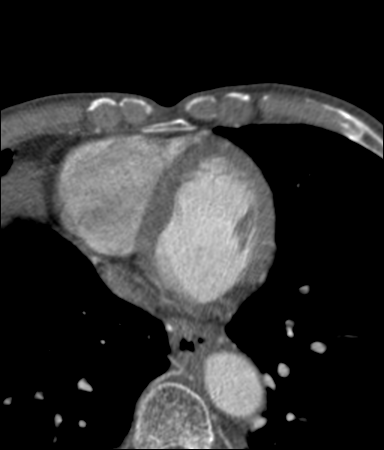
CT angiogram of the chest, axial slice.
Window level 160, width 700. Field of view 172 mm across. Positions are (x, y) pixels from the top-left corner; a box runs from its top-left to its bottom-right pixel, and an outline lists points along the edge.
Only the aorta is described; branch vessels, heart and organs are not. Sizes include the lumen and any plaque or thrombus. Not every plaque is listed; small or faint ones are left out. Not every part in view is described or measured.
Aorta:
Descending aorta (206, 354)-(260, 414): not aneurysmal, dissected or narrowed, about 22 mm wide, cut at a slant.
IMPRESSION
No aneurysm, dissection or stenosis here.